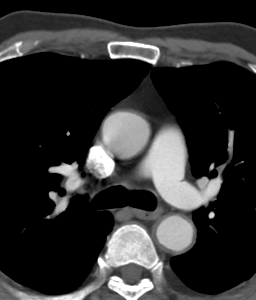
Axial CT angiogram image of the chest.
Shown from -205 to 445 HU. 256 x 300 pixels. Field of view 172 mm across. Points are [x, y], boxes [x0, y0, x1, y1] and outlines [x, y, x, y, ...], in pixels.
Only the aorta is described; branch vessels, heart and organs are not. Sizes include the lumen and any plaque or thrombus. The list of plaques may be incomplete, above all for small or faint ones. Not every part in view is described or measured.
Aorta:
Ascending aorta [103, 112, 147, 154]: not aneurysmal, dissected or narrowed, diameter about 30 mm.
Descending aorta [152, 210, 196, 254]: single lumen, without aneurysm or stenosis, about 30 mm across. Lumen: outline [172, 216, 177, 216, 185, 220, 190, 224, 192, 230, 190, 242, 179, 250, 167, 247, 159, 241, 157, 236, 157, 230, 160, 224], about 280 HU. Non-calcified wall material: [167, 214], nearly circumferential.
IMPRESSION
No aneurysm, dissection or stenosis here. Atherosclerosis, with non-calcified plaque or thrombus.